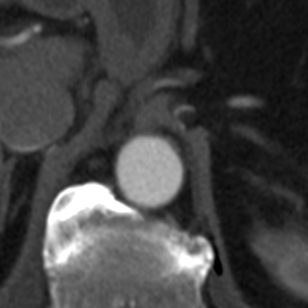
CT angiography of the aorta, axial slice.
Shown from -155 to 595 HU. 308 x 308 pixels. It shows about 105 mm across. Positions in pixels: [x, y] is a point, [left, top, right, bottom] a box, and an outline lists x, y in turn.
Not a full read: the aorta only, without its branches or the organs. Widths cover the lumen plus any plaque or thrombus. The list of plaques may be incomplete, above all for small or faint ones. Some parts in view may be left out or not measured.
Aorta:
Aorta [118, 137, 182, 207]: not aneurysmal, dissected or narrowed, diameter about 23 mm. Lumen: near 350 HU.
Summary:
No aneurysm, dissection or stenosis here.